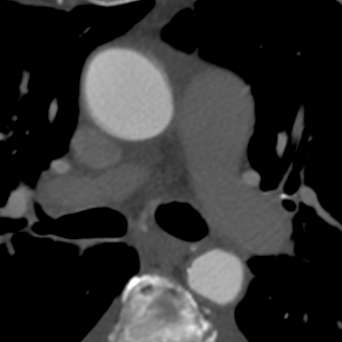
Axial CT angiogram image of the chest.
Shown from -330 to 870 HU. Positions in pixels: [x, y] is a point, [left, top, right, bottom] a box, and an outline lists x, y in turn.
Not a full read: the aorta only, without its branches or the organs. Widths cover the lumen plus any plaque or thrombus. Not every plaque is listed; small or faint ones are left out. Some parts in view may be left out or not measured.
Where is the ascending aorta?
[81, 47, 174, 140].
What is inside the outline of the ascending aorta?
Patent lumen: about 460 HU.
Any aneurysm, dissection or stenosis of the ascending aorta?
No dissection or stenosis seen.
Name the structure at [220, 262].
Patent lumen of the descending thoracic aorta.
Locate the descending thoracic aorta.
[187, 250, 243, 306].
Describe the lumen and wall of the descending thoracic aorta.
Patent lumen: near 480 HU.
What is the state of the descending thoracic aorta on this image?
Single lumen, without aneurysm or stenosis.